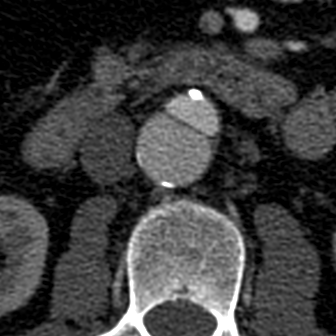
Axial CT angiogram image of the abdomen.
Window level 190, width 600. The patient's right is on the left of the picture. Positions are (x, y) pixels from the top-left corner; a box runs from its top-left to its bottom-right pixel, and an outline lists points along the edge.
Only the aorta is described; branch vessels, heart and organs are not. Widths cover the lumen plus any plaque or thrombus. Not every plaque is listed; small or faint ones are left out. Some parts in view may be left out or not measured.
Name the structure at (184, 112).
True lumen of the abdominal aorta.
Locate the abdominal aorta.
(137, 89)-(219, 189).
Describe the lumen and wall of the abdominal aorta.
True lumen: outline (185, 94) (190, 100) (199, 102) (208, 99) (214, 107) (219, 128) (210, 138) (202, 138) (198, 129) (190, 131) (162, 117) (165, 105) (172, 98), along the left anterior wall. False lumen: outline (155, 115) (210, 142) (210, 158) (191, 182) (179, 184) (175, 177) (175, 186) (168, 182) (158, 184) (143, 169) (137, 140) (142, 128), on the right posterior side, about 190 HU. Calcified plaque: (166, 184), along the posterior wall; (194, 93), on the anterior side.
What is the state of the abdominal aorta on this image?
Dissection, with two lumens.